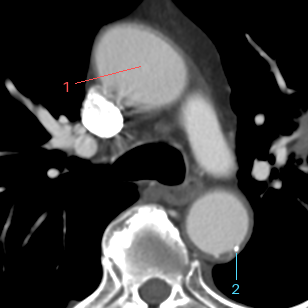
CT angiography of the chest, axial slice.
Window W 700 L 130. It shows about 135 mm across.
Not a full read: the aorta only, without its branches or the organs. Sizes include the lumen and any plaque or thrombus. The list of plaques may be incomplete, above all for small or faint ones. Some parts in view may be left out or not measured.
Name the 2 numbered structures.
1. Lumen of the ascending aorta.
2. Wall calcification in the descending aorta.
Borderline calibre of the ascending aorta. Mild dilatation of the descending aorta. Atherosclerosis, with calcified plaque.